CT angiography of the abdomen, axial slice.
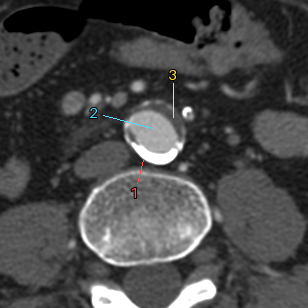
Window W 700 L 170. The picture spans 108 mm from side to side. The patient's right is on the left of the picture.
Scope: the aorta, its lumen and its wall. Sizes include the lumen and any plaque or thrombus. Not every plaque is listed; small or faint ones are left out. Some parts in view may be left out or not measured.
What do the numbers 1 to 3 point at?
1. Calcified plaque in the abdominal aorta.
2. Contrast-filled lumen of the abdominal aorta.
3. Non-calcified wall material in the abdominal aorta.
Wall thickening (plaque or thrombus) of the abdominal aorta. Calcified plaque.